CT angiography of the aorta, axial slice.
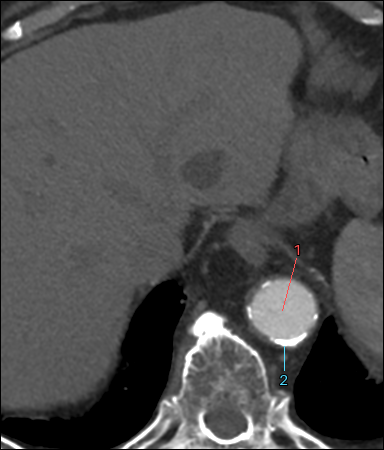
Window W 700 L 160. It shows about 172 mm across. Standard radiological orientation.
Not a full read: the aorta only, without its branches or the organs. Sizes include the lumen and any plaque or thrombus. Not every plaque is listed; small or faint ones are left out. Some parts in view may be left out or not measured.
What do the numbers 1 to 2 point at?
1. Lumen of the aorta.
2. Calcified plaque in the aorta.
Mild dilatation of the aorta. Atherosclerosis, with aortic wall calcification.